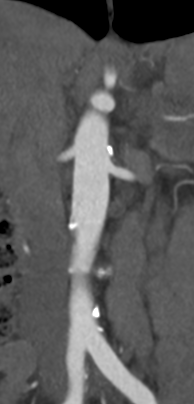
Coronal CT angiography reformat of the abdominal aorta.
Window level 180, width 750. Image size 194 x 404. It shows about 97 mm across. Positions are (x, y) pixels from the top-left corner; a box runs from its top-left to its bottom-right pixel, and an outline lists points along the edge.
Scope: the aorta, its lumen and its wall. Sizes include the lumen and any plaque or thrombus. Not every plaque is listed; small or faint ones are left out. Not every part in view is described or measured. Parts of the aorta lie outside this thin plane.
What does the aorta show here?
Abdominal aorta: outline (96, 93) (106, 93) (105, 110) (96, 112) (116, 151) (109, 156) (114, 169) (108, 202) (84, 280) (97, 312) (94, 321) (115, 355) (67, 355) (79, 232) (71, 228) (75, 160) (69, 151) (86, 112) (97, 110) (90, 101)
- finding: not aneurysmal, dissected or narrowed
- size: greatest width here about 19 mm
- calcified plaque: (95, 312); (109, 148)